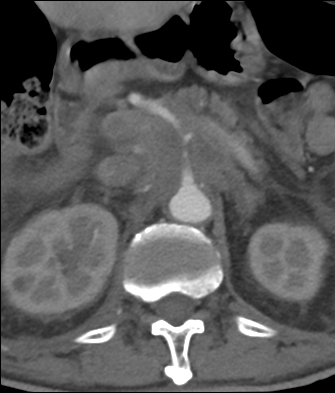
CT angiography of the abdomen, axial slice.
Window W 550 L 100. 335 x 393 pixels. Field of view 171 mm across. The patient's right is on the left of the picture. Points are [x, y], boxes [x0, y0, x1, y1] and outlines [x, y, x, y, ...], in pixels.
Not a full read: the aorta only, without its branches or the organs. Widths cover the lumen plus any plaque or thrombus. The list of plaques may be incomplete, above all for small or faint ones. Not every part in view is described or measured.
FINDINGS
Abdominal aorta [164, 179, 214, 223]: single lumen, without aneurysm or stenosis, about 24 mm across. Patent lumen: [189, 204]. Non-calcified plaque or thrombus: [172, 193], on the right side; [208, 195], on the left side.
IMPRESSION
No aneurysm, dissection or stenosis here. Atherosclerosis, with non-calcified plaque or thrombus.